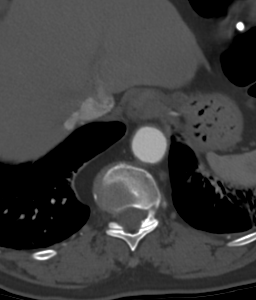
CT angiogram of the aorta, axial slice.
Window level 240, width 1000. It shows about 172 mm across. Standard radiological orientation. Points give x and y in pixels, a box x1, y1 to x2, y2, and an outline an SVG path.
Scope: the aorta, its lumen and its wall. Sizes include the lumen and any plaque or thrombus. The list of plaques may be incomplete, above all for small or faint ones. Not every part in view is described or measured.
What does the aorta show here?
[{"segment": "aorta", "location": "x1=132 y1=127 x2=166 y2=162", "finding": "no aneurysm, dissection or stenosis", "size": "measuring 25 by 24 mm", "lumen": "about 400 HU"}]